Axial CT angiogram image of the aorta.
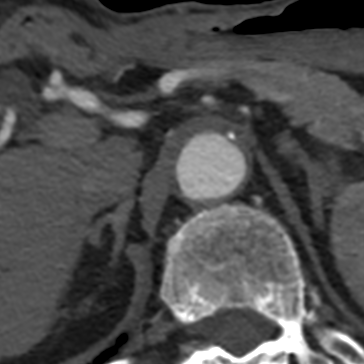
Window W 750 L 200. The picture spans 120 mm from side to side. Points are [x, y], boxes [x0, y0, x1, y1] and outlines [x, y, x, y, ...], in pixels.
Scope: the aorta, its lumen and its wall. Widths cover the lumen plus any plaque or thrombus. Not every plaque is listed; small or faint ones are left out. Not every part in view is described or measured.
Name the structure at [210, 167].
Lumen of the aorta.
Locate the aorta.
[170, 130, 251, 208].
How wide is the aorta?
27 x 25 mm.
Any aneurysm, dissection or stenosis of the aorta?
Not aneurysmal, dissected or narrowed.
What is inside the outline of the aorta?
Lumen: [210, 167]. Non-calcified plaque or thrombus: outline [243, 180, 247, 185, 224, 204, 199, 208, 184, 201, 185, 197, 199, 201, 224, 197], along the posterior wall, about 80 HU.